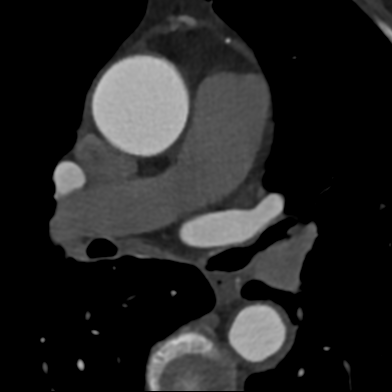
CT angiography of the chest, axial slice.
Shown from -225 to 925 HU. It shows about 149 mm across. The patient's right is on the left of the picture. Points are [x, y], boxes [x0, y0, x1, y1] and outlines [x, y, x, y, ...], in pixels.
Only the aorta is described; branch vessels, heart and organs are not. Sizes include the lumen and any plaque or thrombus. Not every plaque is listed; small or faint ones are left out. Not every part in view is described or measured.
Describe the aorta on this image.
Proximal ascending aorta [91, 54, 188, 155]: borderline calibre; not dissected or narrowed, 39 x 37 mm.
Descending aorta [228, 304, 285, 361]: not aneurysmal, dissected or narrowed, diameter about 22 mm.